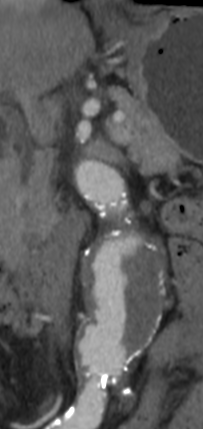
CT angiogram of the abdomen, coronal view.
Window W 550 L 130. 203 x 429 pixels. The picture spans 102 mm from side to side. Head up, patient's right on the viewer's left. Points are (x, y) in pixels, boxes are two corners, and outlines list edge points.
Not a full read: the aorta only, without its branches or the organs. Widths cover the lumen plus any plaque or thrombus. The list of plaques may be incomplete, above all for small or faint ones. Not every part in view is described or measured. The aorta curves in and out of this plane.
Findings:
Abdominal aorta outline (86, 160) (102, 163) (115, 173) (121, 174) (122, 179) (114, 180) (99, 210) (84, 197) (84, 193) (77, 184) (70, 184) (75, 179) (79, 166): no aneurysm, dissection or stenosis, only partly in this plane. Wall calcification: (101, 207).
Abdominal aorta (75, 180)-(165, 382): aneurysmal dilatation, cut off-center by this plane. Patent lumen: (102, 349). Non-calcified wall material: (81, 370); (118, 216); (141, 292). Wall calcification: (87, 252); (103, 214); (104, 379); (116, 233).
Conclusion:
Aneurysm of the abdominal aorta. Calcified plaque and non-calcified plaque or thrombus.